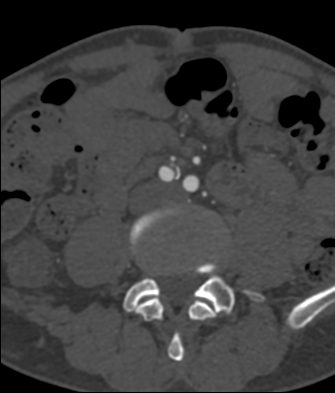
CT angiography of the lower abdomen, axial slice.
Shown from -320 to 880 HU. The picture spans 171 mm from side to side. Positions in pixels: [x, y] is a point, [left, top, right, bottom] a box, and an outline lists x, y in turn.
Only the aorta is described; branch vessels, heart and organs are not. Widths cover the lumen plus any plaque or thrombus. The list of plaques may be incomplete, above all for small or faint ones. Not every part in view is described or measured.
Aorta:
Right iliac artery [160, 166, 177, 180]: not aneurysmal, dissected or narrowed, short axis about 8 mm (oblique cut). Lumen: [165, 175], about 480 HU.
Left iliac artery [183, 176, 198, 190]: single lumen, without aneurysm or stenosis, about 8 mm wide, cut at a slant.
Summary:
No aneurysm, dissection or stenosis here.